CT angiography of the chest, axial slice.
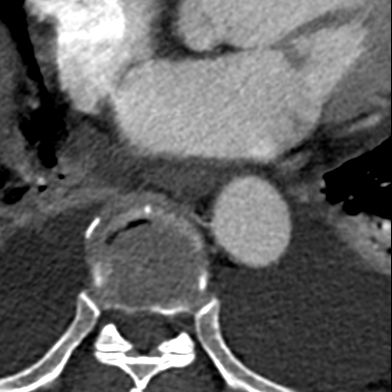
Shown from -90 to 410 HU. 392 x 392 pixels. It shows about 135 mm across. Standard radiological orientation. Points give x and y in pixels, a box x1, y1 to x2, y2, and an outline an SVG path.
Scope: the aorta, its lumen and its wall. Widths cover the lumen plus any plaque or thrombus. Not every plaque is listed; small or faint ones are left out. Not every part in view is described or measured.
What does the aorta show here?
Descending aorta: x1=211 y1=176 x2=290 y2=267
- finding: no aneurysm, dissection or stenosis
- size: about 29 mm across